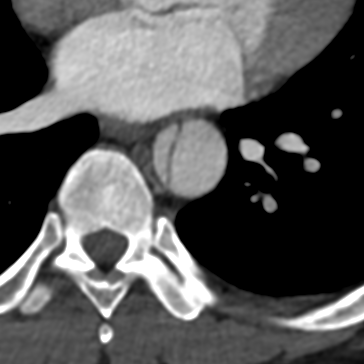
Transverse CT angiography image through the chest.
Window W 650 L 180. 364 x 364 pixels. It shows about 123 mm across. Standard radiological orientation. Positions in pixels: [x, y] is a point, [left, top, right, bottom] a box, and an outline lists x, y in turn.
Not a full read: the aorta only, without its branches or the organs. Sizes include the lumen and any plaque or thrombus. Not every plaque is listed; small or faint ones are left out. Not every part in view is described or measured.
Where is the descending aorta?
[153, 122, 224, 194].
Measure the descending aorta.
25 x 24 mm.
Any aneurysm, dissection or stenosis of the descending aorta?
Dissection, with two lumens.
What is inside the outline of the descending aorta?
True lumen: [160, 156], along the right wall. False lumen: [197, 163], about 270 HU.